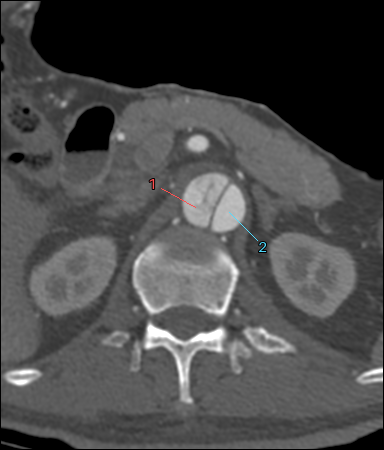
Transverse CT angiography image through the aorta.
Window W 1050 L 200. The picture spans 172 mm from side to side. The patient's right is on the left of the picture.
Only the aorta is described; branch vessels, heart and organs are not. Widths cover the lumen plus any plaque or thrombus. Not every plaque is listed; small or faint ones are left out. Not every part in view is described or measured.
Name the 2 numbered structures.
1. False lumen of the aorta.
2. True lumen of the aorta.
Dissection of the aorta.